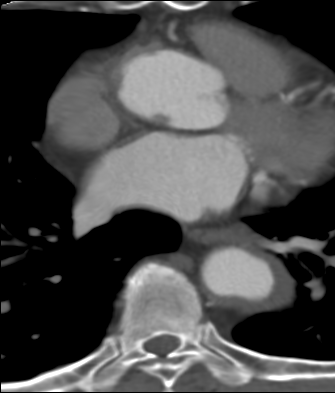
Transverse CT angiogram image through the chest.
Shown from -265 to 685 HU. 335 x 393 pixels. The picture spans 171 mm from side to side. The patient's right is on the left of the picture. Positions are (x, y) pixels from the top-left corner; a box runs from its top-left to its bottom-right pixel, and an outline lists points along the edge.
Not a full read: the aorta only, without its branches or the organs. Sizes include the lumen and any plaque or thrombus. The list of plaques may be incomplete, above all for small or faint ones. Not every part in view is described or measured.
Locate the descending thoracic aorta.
Outline (239, 246) (252, 246) (269, 254) (291, 276) (294, 281) (294, 295) (286, 303) (277, 307) (240, 309) (217, 302) (204, 291) (202, 271) (207, 259) (219, 250).
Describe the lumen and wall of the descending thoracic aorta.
Lumen: outline (229, 248) (244, 250) (255, 258) (262, 259) (268, 265) (273, 283) (265, 296) (253, 299) (240, 295) (219, 295) (207, 287) (203, 279) (204, 264) (215, 252), along the right anterior wall. Non-calcified plaque or thrombus: (282, 290), on the left posterior side.
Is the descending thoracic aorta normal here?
Wider than usual; no dissection or stenosis.
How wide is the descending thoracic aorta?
Short axis about 32 mm (oblique cut).